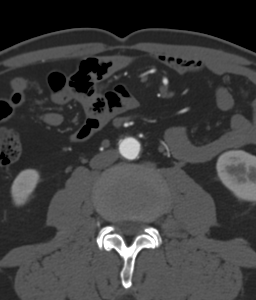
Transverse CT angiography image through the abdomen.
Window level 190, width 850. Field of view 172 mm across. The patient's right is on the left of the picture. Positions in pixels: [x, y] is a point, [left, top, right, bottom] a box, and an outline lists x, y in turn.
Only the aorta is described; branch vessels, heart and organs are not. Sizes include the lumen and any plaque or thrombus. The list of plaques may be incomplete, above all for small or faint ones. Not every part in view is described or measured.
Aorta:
Abdominal aorta [119, 137, 139, 159]: not aneurysmal, dissected or narrowed, diameter about 15 mm. Patent lumen: about 440 HU.
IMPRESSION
No aneurysm, dissection or stenosis here.